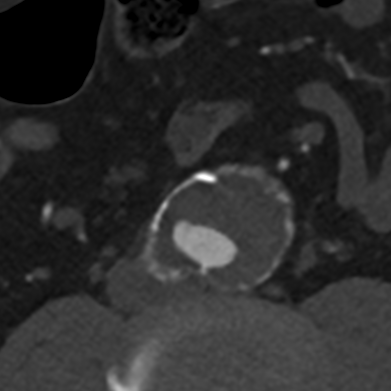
Axial CT angiography image of the abdomen.
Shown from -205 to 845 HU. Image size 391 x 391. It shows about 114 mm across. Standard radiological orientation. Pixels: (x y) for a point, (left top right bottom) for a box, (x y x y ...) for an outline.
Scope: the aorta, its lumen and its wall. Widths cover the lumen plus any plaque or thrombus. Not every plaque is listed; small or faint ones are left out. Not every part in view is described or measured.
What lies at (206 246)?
Contrast-filled lumen of the abdominal aorta.
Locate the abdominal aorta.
(145 164 291 287).
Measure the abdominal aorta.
44 x 35 mm.
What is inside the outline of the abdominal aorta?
Contrast-filled lumen: (206 246), on the right posterior side. Non-calcified wall material: outline (222 173 259 183 282 217 273 262 238 285 206 281 205 268 229 263 237 250 225 235 203 225 182 221 172 234 174 245 201 265 194 274 154 259 154 237 168 206 194 185 215 187).
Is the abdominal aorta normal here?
Aneurysmal dilatation.